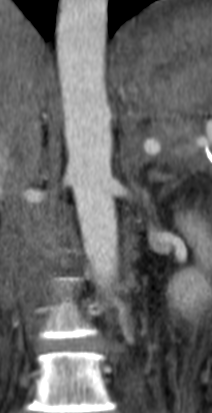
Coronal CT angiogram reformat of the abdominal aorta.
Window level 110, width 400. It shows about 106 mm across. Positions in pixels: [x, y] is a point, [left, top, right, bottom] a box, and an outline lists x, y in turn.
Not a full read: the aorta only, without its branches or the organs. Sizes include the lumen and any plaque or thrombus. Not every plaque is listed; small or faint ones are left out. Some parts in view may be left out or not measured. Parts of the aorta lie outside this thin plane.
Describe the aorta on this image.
Aorta from the descending thoracic part to the abdominal part outline [61, 0, 106, 0, 103, 79, 107, 104, 112, 112, 110, 170, 115, 180, 112, 200, 116, 221, 116, 271, 91, 272, 89, 269, 91, 264, 85, 253, 75, 193, 68, 174, 69, 154, 64, 134, 65, 125, 57, 61, 57, 25, 60, 19]: no aneurysm, dissection or stenosis, up to about 24 mm wide on this picture.